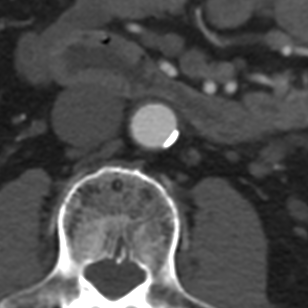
CT angiogram of the abdomen, axial slice.
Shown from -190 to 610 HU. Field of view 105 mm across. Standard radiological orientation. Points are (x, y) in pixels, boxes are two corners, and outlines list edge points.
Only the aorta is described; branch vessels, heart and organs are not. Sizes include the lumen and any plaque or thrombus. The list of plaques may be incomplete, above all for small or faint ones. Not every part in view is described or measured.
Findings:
Abdominal aorta (131, 103)-(177, 148): single lumen, without aneurysm or stenosis, diameter about 16 mm. Patent lumen: near 330 HU. Wall calcification: (171, 140), on the left posterior side.
Summary:
No aneurysm, dissection or stenosis here. Atherosclerosis, with calcified plaque.